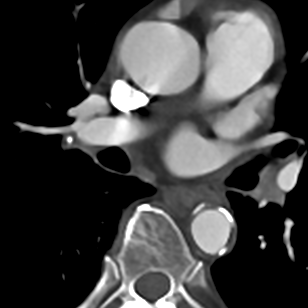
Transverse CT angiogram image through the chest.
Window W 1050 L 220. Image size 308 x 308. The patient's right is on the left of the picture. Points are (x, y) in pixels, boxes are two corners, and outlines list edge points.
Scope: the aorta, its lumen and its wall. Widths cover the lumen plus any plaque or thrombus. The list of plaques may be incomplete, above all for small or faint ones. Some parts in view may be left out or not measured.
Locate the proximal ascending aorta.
Outline (150, 23) (169, 23) (195, 43) (197, 62) (191, 76) (179, 90) (169, 94) (144, 90) (124, 68) (120, 58) (124, 38) (137, 25).
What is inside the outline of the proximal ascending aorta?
Contrast-filled lumen: about 460 HU.
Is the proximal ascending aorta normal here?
Single lumen, without aneurysm or stenosis.
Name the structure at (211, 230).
Contrast-filled lumen of the descending thoracic aorta.
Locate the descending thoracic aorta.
Outline (200, 205) (218, 205) (229, 212) (229, 234) (226, 237) (226, 248) (220, 254) (207, 252) (194, 237) (192, 224) (196, 218) (196, 209).
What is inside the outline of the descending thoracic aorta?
Contrast-filled lumen: outline (213, 209) (229, 220) (229, 234) (226, 244) (221, 244) (212, 253) (200, 247) (194, 237) (192, 224) (198, 215). Calcified plaque: (222, 251), on the left posterior side; (229, 217), along the left anterior wall.
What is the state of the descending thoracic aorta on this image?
No aneurysm, dissection or stenosis.